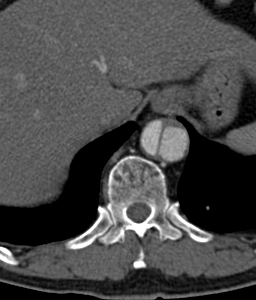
Transverse CT angiogram image through the aorta.
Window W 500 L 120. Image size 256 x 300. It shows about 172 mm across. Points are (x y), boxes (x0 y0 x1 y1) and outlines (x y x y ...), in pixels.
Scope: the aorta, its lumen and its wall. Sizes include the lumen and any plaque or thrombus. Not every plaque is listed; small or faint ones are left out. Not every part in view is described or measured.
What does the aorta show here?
Aorta (142 119 188 163): dissection, 32 x 30 mm. True lumen: outline (154 121 160 121 161 127 155 153 151 154 147 152 142 145 142 134 145 128), on the right side. False lumen: (173 143), on the left side, near 180 HU. Non-calcified plaque or thrombus: (167 123), about 50 HU.